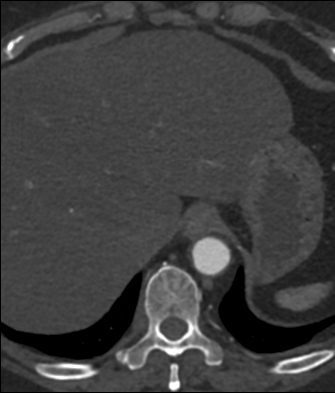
Axial CT angiogram image of the aorta.
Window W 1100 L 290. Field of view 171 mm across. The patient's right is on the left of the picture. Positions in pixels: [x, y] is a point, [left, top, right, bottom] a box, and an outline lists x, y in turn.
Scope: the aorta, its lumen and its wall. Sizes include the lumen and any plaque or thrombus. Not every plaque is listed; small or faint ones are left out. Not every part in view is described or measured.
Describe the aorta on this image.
Aorta: [193, 237, 228, 274]
- finding: no aneurysm, dissection or stenosis
- size: about 19 mm across
- patent lumen: near 510 HU